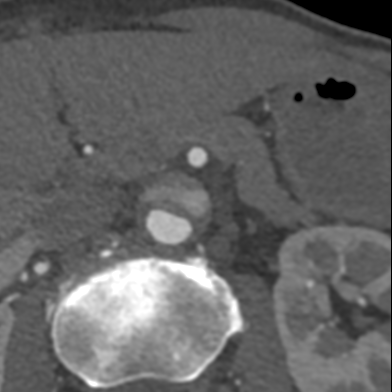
CT angiogram of the abdomen, axial slice.
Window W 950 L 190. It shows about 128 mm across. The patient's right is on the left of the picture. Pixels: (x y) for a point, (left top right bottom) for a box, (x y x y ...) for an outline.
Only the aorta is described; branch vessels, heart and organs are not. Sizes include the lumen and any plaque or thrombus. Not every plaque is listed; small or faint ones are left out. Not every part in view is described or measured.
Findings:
Abdominal aorta outline (163 174 184 174 196 180 211 201 211 221 207 229 195 243 183 249 163 249 151 243 136 222 136 201 142 189): dissected, with a true and a false lumen, about 25 mm across. True lumen: outline (152 209 184 217 192 227 190 234 175 245 157 241 146 228 146 217), on the posterior side, about 390 HU. False lumen: outline (196 190 202 190 206 196 202 203 204 210 198 214 191 211 190 205 178 200 180 194), on the left anterior side, about 210 HU. Non-calcified wall material: (165 199).
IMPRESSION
Dissection of the abdominal aorta.